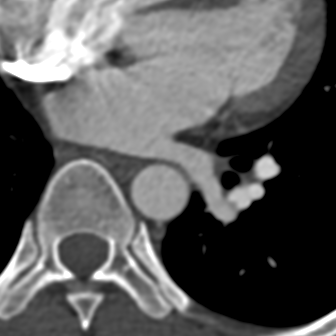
CT angiogram of the chest, axial slice.
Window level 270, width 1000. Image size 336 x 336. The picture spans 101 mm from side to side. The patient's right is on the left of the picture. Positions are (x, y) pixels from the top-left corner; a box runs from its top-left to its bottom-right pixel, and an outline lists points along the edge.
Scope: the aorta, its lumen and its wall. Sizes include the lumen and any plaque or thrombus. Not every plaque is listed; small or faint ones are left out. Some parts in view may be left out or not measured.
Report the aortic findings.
Descending aorta (132, 166)-(186, 219): unremarkable, measuring 17 by 16 mm. Patent lumen: near 380 HU.